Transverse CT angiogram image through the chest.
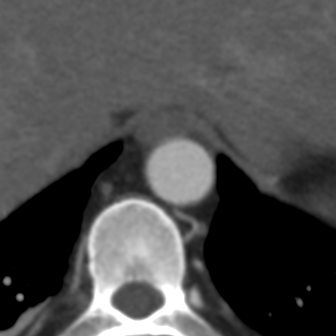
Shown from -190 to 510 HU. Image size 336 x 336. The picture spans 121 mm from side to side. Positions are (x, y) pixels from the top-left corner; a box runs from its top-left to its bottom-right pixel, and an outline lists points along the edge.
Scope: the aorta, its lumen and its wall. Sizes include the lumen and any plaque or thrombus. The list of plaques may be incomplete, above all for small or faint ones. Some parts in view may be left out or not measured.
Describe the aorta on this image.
[{"segment": "descending aorta", "location": "outline (171, 141) (197, 145) (211, 163) (211, 181) (198, 198) (174, 202) (161, 196) (152, 185) (150, 159) (160, 147)", "finding": "unremarkable", "size": "measuring 23 by 22 mm"}]